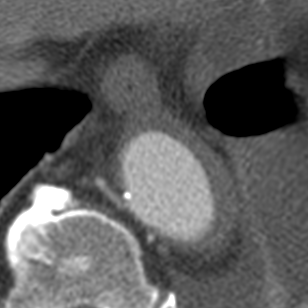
Transverse CT angiography image through the chest.
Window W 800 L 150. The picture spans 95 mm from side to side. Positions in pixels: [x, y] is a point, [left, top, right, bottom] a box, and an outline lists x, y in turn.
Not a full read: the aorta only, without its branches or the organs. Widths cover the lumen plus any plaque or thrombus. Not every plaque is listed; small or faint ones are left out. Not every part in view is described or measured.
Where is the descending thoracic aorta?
[111, 113, 235, 252].
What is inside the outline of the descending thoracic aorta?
True lumen: outline [148, 132, 159, 132, 181, 143, 203, 169, 214, 210, 207, 228, 195, 237, 182, 239, 163, 233, 126, 206, 130, 198, 122, 167, 126, 148, 133, 139], about 290 HU. False lumen: [220, 229], on the left posterior side, about 50 HU.
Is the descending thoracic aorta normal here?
Dissected, with a true and a false lumen.
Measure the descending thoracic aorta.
Short axis about 31 mm (oblique cut).